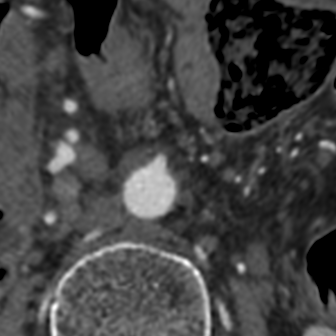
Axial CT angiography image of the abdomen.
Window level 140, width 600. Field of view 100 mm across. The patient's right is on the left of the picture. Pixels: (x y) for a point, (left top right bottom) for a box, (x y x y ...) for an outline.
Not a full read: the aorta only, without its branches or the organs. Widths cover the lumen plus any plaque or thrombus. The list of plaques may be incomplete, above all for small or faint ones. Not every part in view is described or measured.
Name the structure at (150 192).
Lumen of the abdominal aorta.
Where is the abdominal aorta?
(127 166 173 215).
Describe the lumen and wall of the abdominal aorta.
Lumen: near 290 HU.
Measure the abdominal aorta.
15 x 14 mm.
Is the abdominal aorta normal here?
Not aneurysmal, dissected or narrowed.